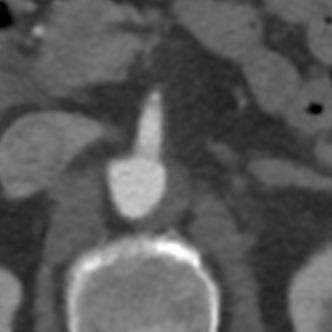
Axial CT angiogram image of the abdomen.
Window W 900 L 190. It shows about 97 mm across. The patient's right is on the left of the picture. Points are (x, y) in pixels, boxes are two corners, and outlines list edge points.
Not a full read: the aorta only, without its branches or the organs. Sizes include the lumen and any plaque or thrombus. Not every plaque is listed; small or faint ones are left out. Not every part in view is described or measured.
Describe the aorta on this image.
Abdominal aorta (108, 146)-(187, 226): dissection, measuring 25 by 22 mm. True lumen: outline (138, 146) (159, 151) (159, 160) (166, 169) (166, 191) (150, 214) (129, 219) (112, 200) (108, 165) (132, 155), along the right anterior wall, about 400 HU. Non-calcified plaque or thrombus: outline (165, 162) (179, 162) (185, 168) (185, 211) (159, 226) (145, 226) (142, 218) (154, 213) (167, 196), on the left posterior side.